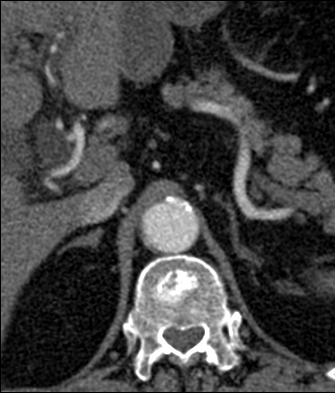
Axial CT angiogram image of the abdomen.
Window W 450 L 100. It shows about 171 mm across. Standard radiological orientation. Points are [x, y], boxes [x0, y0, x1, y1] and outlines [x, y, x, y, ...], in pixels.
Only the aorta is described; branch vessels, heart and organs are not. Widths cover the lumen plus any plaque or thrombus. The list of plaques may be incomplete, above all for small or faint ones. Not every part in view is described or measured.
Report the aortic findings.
Abdominal aorta [139, 199, 197, 253]: wider than usual, diameter about 29 mm. Patent lumen: near 200 HU. Non-calcified plaque or thrombus: [141, 227], on the right side, near 60 HU. Calcified plaque: [188, 208], along the left anterior wall.